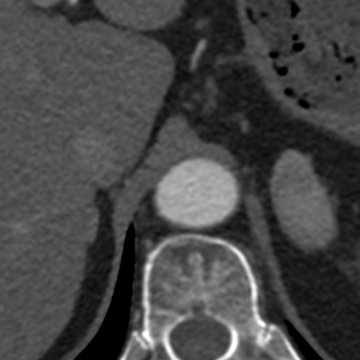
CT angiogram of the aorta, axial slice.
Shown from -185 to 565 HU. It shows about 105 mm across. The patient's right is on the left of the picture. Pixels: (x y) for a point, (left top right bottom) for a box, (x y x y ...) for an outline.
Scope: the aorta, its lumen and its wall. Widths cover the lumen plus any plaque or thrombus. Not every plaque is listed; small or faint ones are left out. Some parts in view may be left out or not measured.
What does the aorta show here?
Aorta (159 161 234 224): single lumen, without aneurysm or stenosis, measuring 23 by 19 mm.